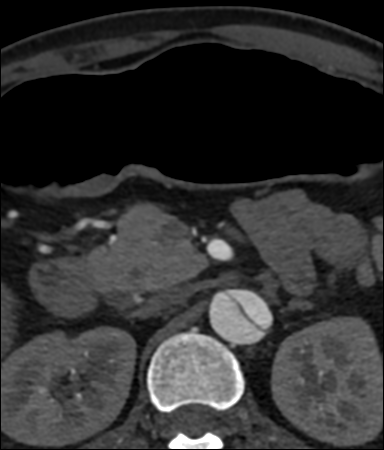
CT angiogram of the aorta, axial slice.
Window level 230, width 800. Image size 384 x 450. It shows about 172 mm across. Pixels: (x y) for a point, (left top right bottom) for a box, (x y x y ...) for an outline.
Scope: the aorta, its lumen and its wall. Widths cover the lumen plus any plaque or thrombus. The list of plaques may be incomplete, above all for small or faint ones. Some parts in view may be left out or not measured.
FINDINGS
Aorta (210 290 270 344): dissection, with two lumens, 28 x 24 mm. True lumen: (258 311), along the left wall, about 380 HU. False lumen: (227 319), on the right side, about 330 HU.
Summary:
Dissection of the aorta.